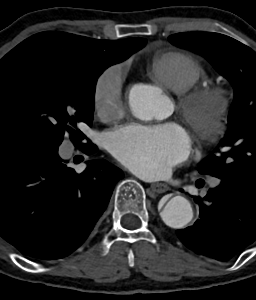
Transverse CT angiogram image through the chest.
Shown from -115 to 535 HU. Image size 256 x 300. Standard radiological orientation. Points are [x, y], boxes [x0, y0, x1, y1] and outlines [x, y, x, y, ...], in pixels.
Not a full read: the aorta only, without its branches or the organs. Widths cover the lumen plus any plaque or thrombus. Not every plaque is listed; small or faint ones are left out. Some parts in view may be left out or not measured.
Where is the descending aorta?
[158, 192, 194, 228].
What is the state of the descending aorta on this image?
Dissection.
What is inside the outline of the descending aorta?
True lumen: outline [170, 193, 173, 193, 172, 198, 165, 203, 160, 215, 158, 203, 161, 198], along the right anterior wall. False lumen: [178, 213], near 300 HU.